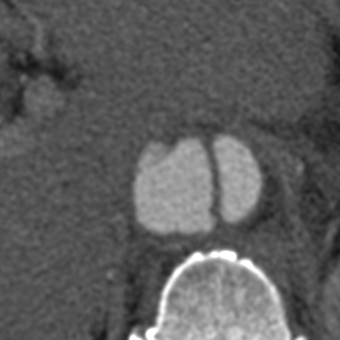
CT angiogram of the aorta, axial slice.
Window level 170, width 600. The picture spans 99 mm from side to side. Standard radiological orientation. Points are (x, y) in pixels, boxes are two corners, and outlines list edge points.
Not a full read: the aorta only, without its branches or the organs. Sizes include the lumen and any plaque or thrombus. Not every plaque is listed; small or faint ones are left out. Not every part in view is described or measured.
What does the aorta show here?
Aorta outline (183, 130) (235, 139) (250, 151) (259, 172) (255, 204) (224, 237) (202, 246) (182, 246) (159, 237) (136, 212) (134, 179) (138, 163) (152, 144): dissected, with a true and a false lumen, about 35 mm across. True lumen: (239, 179), along the left wall, near 250 HU. False lumen: outline (185, 139) (196, 139) (206, 153) (211, 172) (211, 227) (190, 232) (176, 228) (162, 233) (148, 228) (138, 218) (134, 191) (136, 174) (141, 172) (138, 163) (152, 144) (160, 144) (169, 155), along the right wall, near 240 HU. Non-calcified wall material: outline (183, 130) (215, 135) (213, 149) (222, 188) (220, 214) (235, 224) (224, 237) (202, 246) (182, 246) (163, 238) (175, 230) (187, 234) (208, 231) (214, 221) (210, 214) (212, 172) (200, 142) (185, 138) (169, 154) (160, 143) (164, 137), about 60 HU.